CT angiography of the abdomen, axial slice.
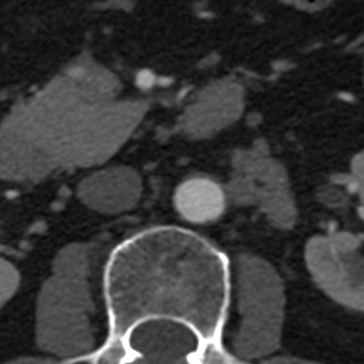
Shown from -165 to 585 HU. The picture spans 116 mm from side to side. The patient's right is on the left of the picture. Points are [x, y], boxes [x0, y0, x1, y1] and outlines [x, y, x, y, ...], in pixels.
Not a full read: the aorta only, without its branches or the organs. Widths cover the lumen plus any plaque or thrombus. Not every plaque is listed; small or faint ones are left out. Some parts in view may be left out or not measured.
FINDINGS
Abdominal aorta [178, 180, 221, 221]: single lumen, without aneurysm or stenosis, 15 x 13 mm.
Summary:
No aneurysm, dissection or stenosis here.